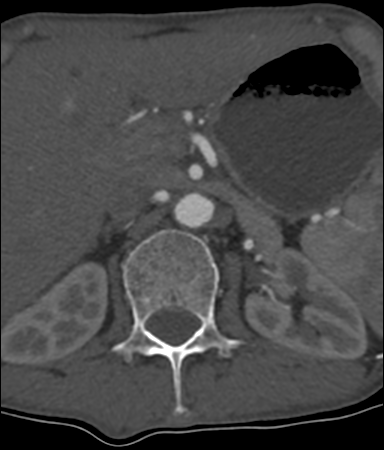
Transverse CT angiogram image through the abdomen.
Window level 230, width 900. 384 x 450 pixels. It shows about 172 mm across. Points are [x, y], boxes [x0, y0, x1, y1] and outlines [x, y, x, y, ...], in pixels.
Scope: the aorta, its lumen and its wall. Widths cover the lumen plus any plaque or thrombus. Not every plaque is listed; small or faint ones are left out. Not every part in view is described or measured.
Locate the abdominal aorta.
[176, 194, 212, 225].
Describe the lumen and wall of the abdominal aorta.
Lumen: about 360 HU.
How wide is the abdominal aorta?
Measuring 17 by 14 mm.
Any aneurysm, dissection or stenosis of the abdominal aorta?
Single lumen, without aneurysm or stenosis.